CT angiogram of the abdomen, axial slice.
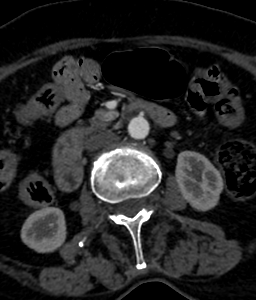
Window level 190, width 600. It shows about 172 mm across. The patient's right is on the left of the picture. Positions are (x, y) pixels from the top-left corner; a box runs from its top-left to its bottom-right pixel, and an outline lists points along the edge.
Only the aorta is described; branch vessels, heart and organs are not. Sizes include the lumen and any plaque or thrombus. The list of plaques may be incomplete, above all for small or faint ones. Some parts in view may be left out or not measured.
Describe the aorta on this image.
Abdominal aorta outline (134, 116) (141, 116) (148, 124) (147, 133) (141, 138) (136, 138) (129, 132) (129, 124): not aneurysmal, dissected or narrowed, measuring 16 by 13 mm.